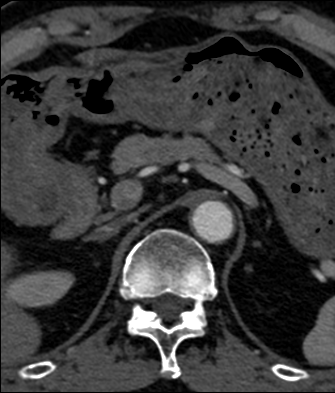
Axial CT angiography image of the aorta.
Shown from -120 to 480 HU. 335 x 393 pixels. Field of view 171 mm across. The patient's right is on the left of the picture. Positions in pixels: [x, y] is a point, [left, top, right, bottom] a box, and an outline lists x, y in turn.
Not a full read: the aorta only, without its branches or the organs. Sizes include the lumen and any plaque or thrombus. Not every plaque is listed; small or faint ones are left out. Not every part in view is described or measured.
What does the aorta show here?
Aorta: [189, 199, 235, 245]
- finding: not aneurysmal, dissected or narrowed
- size: measuring 26 by 22 mm
- lumen: [220, 224]
- non-calcified wall material: [196, 206], on the right anterior side; [204, 240], along the posterior wall